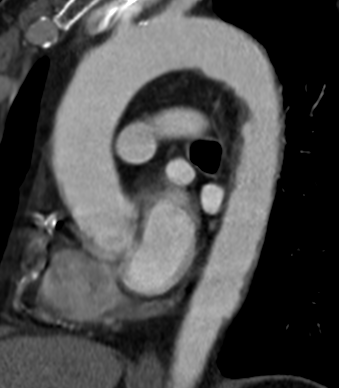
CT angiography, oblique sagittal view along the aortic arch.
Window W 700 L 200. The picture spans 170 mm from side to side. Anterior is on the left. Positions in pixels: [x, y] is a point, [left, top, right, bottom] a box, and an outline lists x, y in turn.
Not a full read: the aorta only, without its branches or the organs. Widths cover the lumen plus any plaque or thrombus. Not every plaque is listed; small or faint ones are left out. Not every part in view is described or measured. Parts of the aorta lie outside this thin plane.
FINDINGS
Aorta from the ascending part to the descending thoracic part [53, 12, 283, 387]: single lumen, without dissection or stenosis; this cut does not show the true width, only partly in this plane. Non-calcified plaque or thrombus: [245, 117]; [249, 273]; [279, 154]. Wall calcification: [145, 23].
IMPRESSION
No dissection or stenosis here. Atherosclerosis, with calcified plaque and non-calcified plaque or thrombus.